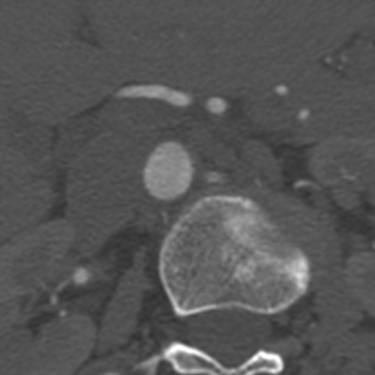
Transverse CT angiogram image through the abdomen.
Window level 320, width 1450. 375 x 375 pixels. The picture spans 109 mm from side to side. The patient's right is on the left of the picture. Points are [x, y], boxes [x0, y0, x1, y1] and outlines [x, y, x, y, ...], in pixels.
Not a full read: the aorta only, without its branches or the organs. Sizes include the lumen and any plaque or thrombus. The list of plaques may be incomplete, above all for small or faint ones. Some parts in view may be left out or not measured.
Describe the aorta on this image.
Abdominal aorta [142, 142, 194, 200]: not aneurysmal, dissected or narrowed, measuring 18 by 15 mm. Contrast-filled lumen: near 370 HU.